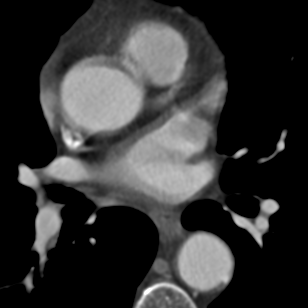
Axial CT angiogram image of the chest.
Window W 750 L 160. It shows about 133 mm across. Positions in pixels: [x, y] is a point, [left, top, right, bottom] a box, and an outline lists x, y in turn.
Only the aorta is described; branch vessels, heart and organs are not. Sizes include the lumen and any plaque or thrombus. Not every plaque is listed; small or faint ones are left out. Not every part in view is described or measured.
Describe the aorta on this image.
[{"segment": "ascending aorta", "location": "[61, 57, 143, 132]", "finding": "no aneurysm, dissection or stenosis", "size": "short axis about 33 mm (oblique cut)", "non-calcified wall material": "[114, 63], on the anterior side"},
{"segment": "descending thoracic aorta", "location": "[177, 234, 232, 290]", "finding": "not aneurysmal, dissected or narrowed", "size": "about 25 mm across"}]